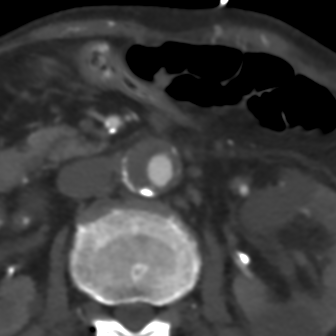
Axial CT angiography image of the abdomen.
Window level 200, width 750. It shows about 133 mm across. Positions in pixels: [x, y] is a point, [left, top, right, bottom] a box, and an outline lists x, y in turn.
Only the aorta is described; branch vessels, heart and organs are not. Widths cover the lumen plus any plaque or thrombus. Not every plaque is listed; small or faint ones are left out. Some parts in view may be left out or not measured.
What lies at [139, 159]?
Non-calcified wall material in the abdominal aorta.
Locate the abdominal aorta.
[121, 139, 178, 196].
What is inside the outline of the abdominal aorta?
Contrast-filled lumen: outline [155, 156, 166, 156, 171, 165, 171, 177, 162, 185, 154, 184, 148, 175, 148, 165], on the left side, 20% of the cross-section. Non-calcified wall material: outline [148, 139, 165, 142, 178, 155, 178, 178, 169, 189, 155, 190, 156, 185, 162, 186, 172, 177, 172, 165, 166, 155, 155, 155, 149, 161, 147, 175, 150, 182, 142, 185, 131, 182, 128, 153]. Wall calcification: [146, 192], on the right posterior side.
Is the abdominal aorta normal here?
Narrowed lumen (stenosis).
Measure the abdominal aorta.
Measuring 24 by 22 mm.